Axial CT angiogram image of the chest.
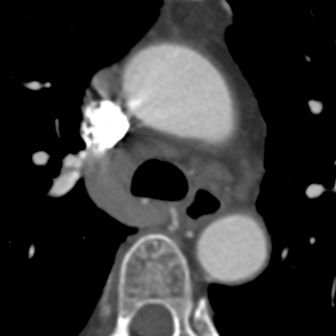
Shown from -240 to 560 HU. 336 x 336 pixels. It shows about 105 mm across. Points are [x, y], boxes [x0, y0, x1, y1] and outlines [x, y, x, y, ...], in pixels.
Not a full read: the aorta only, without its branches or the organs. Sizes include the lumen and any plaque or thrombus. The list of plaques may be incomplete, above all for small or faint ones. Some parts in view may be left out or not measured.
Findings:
Ascending aorta [126, 47, 230, 138]: no aneurysm, dissection or stenosis, short axis about 26 mm (oblique cut).
Descending thoracic aorta [201, 218, 264, 279]: not aneurysmal, dissected or narrowed, about 20 mm across.
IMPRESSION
No aneurysm, dissection or stenosis here.